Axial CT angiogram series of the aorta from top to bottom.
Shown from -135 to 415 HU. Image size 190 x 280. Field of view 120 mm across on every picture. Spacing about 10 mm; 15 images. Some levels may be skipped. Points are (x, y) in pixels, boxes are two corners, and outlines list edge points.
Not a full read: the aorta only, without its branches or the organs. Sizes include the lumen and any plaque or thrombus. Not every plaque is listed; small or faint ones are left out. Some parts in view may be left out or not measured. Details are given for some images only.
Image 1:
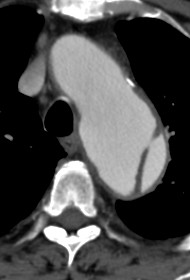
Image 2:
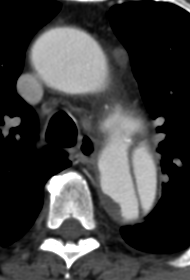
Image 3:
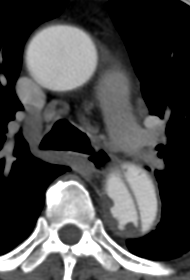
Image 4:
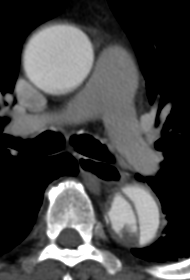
Image 3. Ascending aorta (27, 26)-(96, 89): mildly dilated, about 43 mm across. Descending thoracic aorta (106, 164)-(156, 229): dissection, short axis about 30 mm (oblique cut). True lumen: (119, 210), along the right posterior wall. False lumen: (143, 184), along the left anterior wall, near 270 HU.
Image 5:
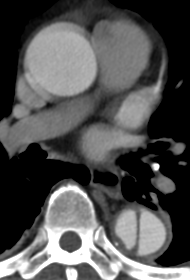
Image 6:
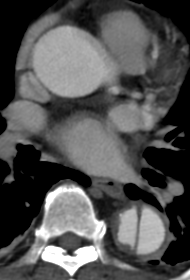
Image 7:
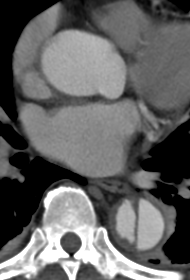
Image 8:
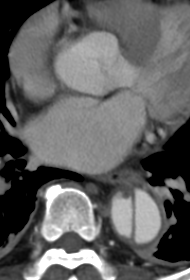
Image 7. Proximal ascending aorta (41, 31)-(125, 98): mild dilatation, short axis about 41 mm (oblique cut). Descending thoracic aorta (117, 200)-(163, 249): dissected, with a true and a false lumen, measuring 32 by 28 mm. True lumen: (126, 219), along the right wall. False lumen: (149, 231), along the left wall, about 250 HU.
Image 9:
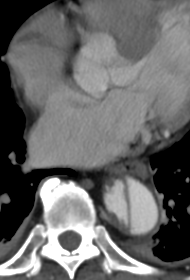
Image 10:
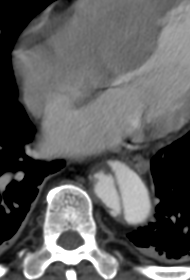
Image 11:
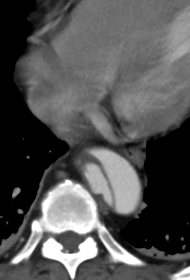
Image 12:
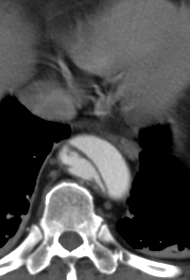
Image 11. Descending thoracic aorta (86, 150)-(139, 212): dissection, about 28 mm wide, cut at a slant. True lumen: (97, 181), on the right side. False lumen: (121, 176), on the left side, about 260 HU.
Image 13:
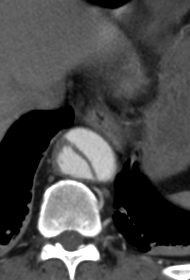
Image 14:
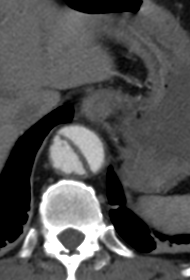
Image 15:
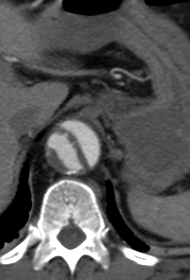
Image 15. Aorta (49, 121)-(99, 170): dissected, with a true and a false lumen, 33 x 28 mm. True lumen: (59, 144), on the right side. False lumen: (79, 128), on the left anterior side, about 250 HU.
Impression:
Dissection of the aortic arch and descending thoracic aorta, seen from images 1 to 15, widest on image 13 (short axis about 32 mm). Dilatation of the ascending aorta, seen on image 5. The ascending aorta is spared: Stanford type B.